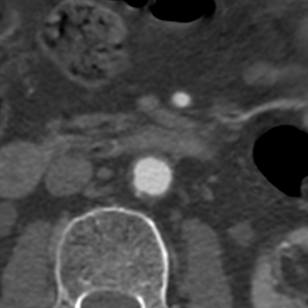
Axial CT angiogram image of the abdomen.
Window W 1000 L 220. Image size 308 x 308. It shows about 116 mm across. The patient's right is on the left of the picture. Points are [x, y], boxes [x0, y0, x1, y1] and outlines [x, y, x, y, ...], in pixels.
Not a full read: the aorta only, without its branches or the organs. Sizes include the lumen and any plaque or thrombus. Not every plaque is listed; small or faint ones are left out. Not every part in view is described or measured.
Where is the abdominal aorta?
[131, 158, 171, 201].
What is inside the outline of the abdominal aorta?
Patent lumen: outline [142, 158, 156, 158, 169, 167, 171, 181, 162, 194, 136, 190, 133, 169, 134, 164]. Non-calcified plaque or thrombus: [149, 198], along the posterior wall.
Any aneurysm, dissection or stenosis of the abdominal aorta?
Not aneurysmal, dissected or narrowed.
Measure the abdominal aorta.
Measuring 17 by 16 mm.